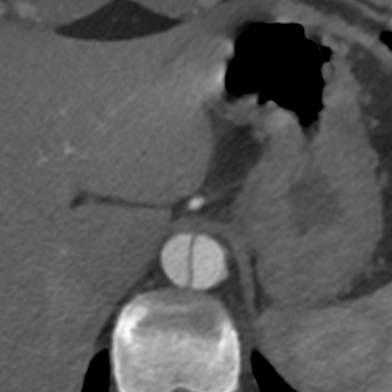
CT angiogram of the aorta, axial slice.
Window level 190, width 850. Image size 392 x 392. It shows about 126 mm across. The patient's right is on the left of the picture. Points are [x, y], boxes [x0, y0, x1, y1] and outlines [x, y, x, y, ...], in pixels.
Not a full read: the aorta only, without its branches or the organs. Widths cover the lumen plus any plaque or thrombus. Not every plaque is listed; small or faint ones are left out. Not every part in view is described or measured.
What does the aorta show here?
Aorta [163, 235, 224, 288]: dissected, with a true and a false lumen, measuring 21 by 17 mm. True lumen: outline [197, 237, 207, 237, 222, 250, 224, 273, 207, 288, 192, 285, 192, 258], on the left side. False lumen: outline [179, 235, 189, 236, 186, 284, 174, 281, 163, 265, 165, 245], on the right side, near 300 HU.